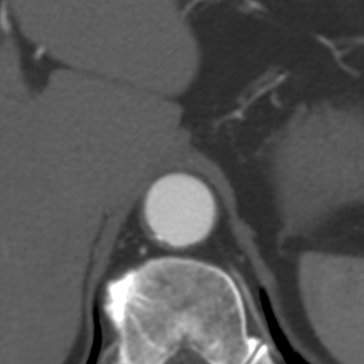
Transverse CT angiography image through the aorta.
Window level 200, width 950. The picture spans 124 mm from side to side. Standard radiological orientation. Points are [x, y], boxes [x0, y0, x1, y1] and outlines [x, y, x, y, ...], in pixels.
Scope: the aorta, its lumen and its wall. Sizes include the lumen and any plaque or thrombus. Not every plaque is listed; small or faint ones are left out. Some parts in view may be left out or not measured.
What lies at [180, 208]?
Patent lumen of the aorta.
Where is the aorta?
[146, 174, 214, 246].
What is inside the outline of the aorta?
Patent lumen: about 420 HU.
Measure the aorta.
Diameter about 24 mm.
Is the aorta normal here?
No aneurysm, dissection or stenosis.